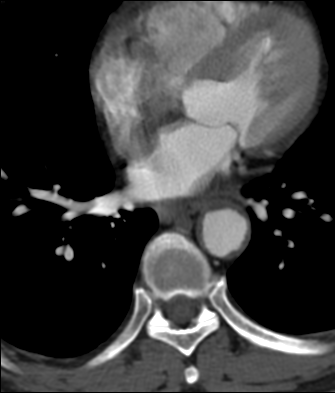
CT angiography of the chest, axial slice.
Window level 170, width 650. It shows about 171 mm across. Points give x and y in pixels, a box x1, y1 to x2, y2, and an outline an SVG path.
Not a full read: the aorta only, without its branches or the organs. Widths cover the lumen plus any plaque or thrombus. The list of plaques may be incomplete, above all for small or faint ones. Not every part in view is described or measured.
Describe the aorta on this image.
Descending aorta x1=199 y1=204 x2=248 y2=256: not aneurysmal, dissected or narrowed, 28 x 26 mm. Contrast-filled lumen: outline M224 210L235 212L243 218L245 236L243 244L239 248L227 254H216L204 245L202 227L206 215Z, near 270 HU. Non-calcified plaque or thrombus: outline M214 204L234 206L243 215L228 209L206 214L205 212Z, along the anterior wall.